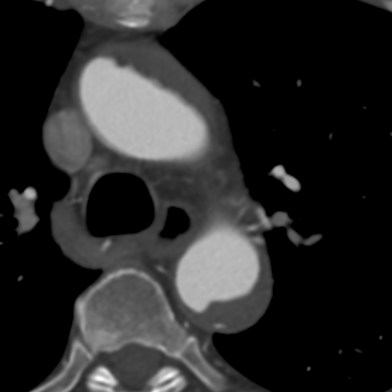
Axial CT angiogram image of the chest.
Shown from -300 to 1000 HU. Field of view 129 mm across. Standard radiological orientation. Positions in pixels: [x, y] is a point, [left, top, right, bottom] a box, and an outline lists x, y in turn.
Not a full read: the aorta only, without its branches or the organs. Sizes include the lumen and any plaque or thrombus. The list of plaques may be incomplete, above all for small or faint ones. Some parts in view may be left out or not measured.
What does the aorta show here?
Ascending aorta outline [121, 35, 142, 35, 169, 48, 188, 67, 210, 99, 216, 113, 216, 136, 210, 150, 199, 161, 185, 167, 165, 167, 149, 159, 128, 156, 107, 146, 87, 124, 79, 97, 81, 72, 105, 42]: non-enhancing wall thickening beside the lumen, short axis about 37 mm (oblique cut). Patent lumen: [136, 115], on the right posterior side, taking 70% of the vessel's area. Wall thickening: outline [121, 35, 149, 38, 169, 48, 188, 67, 214, 107, 214, 139, 209, 138, 207, 123, 197, 109, 175, 91, 162, 87, 130, 65, 118, 65, 112, 57, 97, 54, 105, 42], on the left anterior side.
Descending aorta outline [215, 223, 251, 229, 257, 235, 257, 248, 269, 270, 269, 294, 263, 309, 249, 323, 234, 329, 209, 329, 195, 323, 181, 309, 174, 294, 174, 270, 181, 255]: non-enhancing thickening of the wall, short axis about 31 mm (oblique cut). Patent lumen: [220, 265], on the right anterior side, 65% of the cross-section, about 620 HU. Wall thickening: outline [261, 261, 265, 261, 269, 270, 269, 294, 263, 309, 249, 323, 228, 329, 218, 321, 209, 329, 195, 323, 182, 310, 187, 306, 195, 312, 204, 312, 211, 302, 228, 302, 246, 296, 258, 280], along the left posterior wall, about 60 HU.